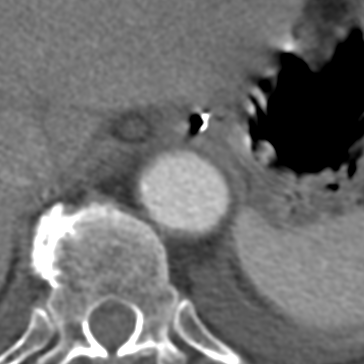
CT angiography of the aorta, axial slice.
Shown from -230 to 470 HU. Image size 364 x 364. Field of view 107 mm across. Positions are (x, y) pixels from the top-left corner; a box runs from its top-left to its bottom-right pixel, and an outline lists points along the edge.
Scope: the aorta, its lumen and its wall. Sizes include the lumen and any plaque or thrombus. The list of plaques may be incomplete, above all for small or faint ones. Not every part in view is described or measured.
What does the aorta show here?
[{"segment": "aorta", "location": "outline (177, 152) (190, 152) (206, 161) (225, 184) (225, 210) (208, 229) (191, 231) (161, 224) (142, 201) (142, 176) (161, 157)", "finding": "no aneurysm, dissection or stenosis", "size": "measuring 26 by 23 mm", "lumen": "about 280 HU"}]